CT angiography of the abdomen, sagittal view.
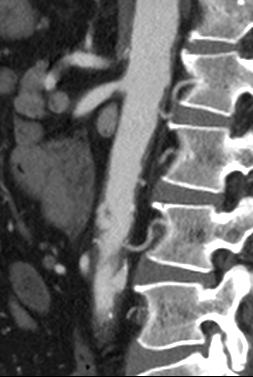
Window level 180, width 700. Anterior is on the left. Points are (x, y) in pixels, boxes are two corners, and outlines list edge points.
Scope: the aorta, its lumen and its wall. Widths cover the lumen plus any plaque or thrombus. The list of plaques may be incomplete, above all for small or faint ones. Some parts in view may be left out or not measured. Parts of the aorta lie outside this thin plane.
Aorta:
Aorta from the diaphragm to the abdominal part outline (138, 0) (176, 0) (175, 31) (124, 241) (126, 281) (109, 329) (96, 329) (89, 297) (91, 240) (128, 93) (122, 82) (131, 62): not aneurysmal, dissected or narrowed. Non-calcified wall material: (96, 256); (102, 324); (120, 256).
Summary:
No aneurysm, dissection or stenosis here. Atherosclerosis, with non-calcified plaque or thrombus.